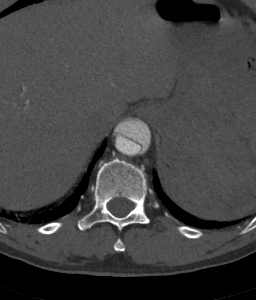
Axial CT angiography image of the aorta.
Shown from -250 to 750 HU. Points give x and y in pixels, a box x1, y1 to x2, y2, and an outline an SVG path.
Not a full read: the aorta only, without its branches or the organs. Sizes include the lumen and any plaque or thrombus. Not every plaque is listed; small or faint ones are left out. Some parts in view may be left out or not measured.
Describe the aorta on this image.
Aorta x1=113 y1=118 x2=150 y2=156: dissected, with a true and a false lumen. True lumen: outline M116 138L130 140L138 147L140 153L128 155L119 151L115 146Z, along the right posterior wall, near 420 HU. False lumen: outline M128 118L138 119L148 127L150 140L144 152H141V144L137 141L134 142L132 138L128 139L126 136L116 137L114 129L119 122H122Z, along the left anterior wall, near 340 HU.